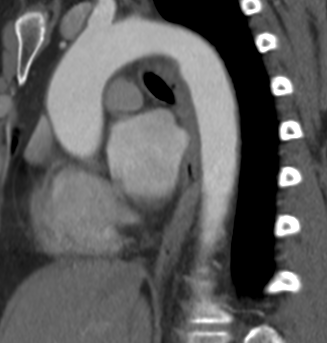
CT angiogram, oblique sagittal view along the aortic arch.
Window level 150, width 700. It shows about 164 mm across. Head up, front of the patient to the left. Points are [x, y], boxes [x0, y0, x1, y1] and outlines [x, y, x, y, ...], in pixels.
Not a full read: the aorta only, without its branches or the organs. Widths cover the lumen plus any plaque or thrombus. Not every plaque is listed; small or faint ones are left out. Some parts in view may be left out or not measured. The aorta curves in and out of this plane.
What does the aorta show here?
Aorta from the ascending part to the descending thoracic part outline [95, 7, 112, 15, 112, 22, 133, 16, 190, 32, 221, 64, 234, 105, 236, 146, 233, 181, 210, 246, 204, 245, 198, 119, 172, 56, 137, 56, 107, 77, 99, 141, 89, 154, 69, 151, 55, 132, 49, 87]: normal, greatest width here about 26 mm.